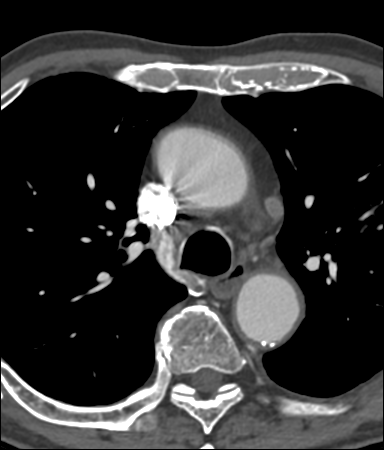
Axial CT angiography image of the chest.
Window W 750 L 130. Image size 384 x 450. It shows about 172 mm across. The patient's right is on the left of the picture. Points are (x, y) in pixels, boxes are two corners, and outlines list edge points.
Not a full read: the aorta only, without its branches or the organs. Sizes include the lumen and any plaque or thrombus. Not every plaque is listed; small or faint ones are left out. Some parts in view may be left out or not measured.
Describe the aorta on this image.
Ascending aorta outline (180, 128) (212, 132) (227, 140) (240, 153) (246, 171) (246, 190) (239, 201) (230, 206) (203, 209) (177, 200) (168, 191) (159, 173) (158, 145) (168, 132): not aneurysmal, dissected or narrowed, about 34 mm wide, cut at a slant.
Descending aorta outline (256, 275) (285, 276) (297, 285) (303, 297) (303, 317) (291, 335) (275, 347) (257, 347) (249, 344) (234, 327) (234, 300) (242, 286): mild dilatation, diameter about 33 mm. Contrast-filled lumen: near 270 HU. Non-calcified plaque or thrombus: outline (233, 318) (239, 321) (240, 330) (245, 337) (256, 341) (257, 345) (249, 344) (237, 333), on the right posterior side; outline (293, 284) (297, 285) (302, 294) (303, 306) (299, 305), on the left anterior side. Calcified plaque: (263, 343), on the posterior side; (272, 344), along the posterior wall.